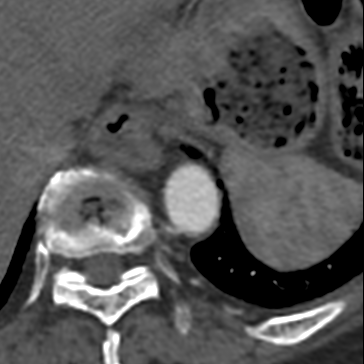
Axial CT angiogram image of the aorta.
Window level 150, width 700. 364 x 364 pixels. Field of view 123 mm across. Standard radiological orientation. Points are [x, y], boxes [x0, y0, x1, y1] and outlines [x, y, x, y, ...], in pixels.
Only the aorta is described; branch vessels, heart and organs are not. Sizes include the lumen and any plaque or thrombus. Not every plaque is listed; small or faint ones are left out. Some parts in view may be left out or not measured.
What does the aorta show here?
Aorta [166, 166, 217, 230]: single lumen, without aneurysm or stenosis, about 18 mm wide, cut at a slant.